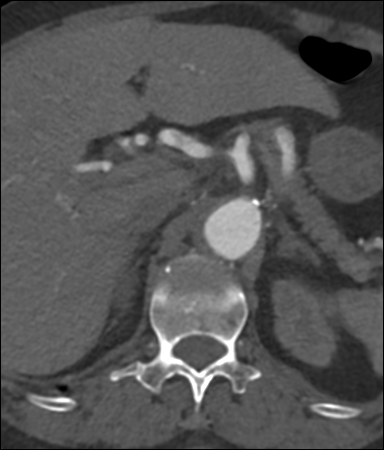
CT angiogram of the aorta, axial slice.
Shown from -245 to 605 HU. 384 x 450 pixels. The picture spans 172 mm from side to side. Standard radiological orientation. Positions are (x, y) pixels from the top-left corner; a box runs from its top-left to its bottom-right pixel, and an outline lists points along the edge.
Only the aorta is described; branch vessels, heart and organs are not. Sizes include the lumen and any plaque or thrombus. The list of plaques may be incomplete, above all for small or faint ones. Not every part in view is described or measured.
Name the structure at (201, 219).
Non-calcified plaque or thrombus in the aorta.
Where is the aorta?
(192, 197)-(260, 258).
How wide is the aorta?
About 30 mm across.
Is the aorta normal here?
Dilated; no dissection or stenosis.
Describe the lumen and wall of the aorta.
Contrast-filled lumen: outline (239, 198) (245, 198) (252, 205) (255, 210) (254, 216) (260, 218) (260, 228) (254, 245) (248, 251) (239, 257) (228, 258) (216, 252) (209, 244) (204, 228) (207, 219) (219, 207), near 360 HU. Non-calcified plaque or thrombus: (201, 219), along the right wall. Calcified plaque: (255, 202), on the left anterior side.